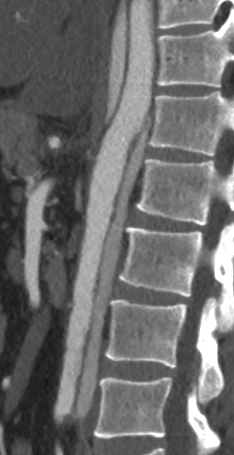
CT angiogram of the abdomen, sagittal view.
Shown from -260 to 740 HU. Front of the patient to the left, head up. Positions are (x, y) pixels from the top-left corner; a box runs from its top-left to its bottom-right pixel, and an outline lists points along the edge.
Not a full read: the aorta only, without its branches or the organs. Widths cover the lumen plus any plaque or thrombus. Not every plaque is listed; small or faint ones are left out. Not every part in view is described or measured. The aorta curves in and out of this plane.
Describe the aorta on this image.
Aorta from the descending thoracic part to the abdominal part outline (124, 0) (149, 0) (151, 30) (159, 35) (152, 42) (149, 124) (124, 207) (110, 291) (103, 303) (91, 400) (82, 417) (57, 422) (55, 406) (66, 345) (62, 334) (69, 322) (64, 314) (67, 300) (74, 296) (96, 157) (112, 123) (106, 116) (109, 68) (113, 33): dissected, though this cut is not the best view of it, cut off-center by this plane. True lumen: outline (133, 0) (150, 1) (154, 56) (149, 106) (144, 127) (133, 135) (126, 150) (112, 212) (102, 237) (92, 289) (92, 311) (84, 334) (73, 402) (70, 411) (59, 419) (55, 416) (55, 406) (86, 232) (90, 183) (103, 139) (118, 111) (126, 84). False lumen: outline (144, 131) (145, 145) (127, 195) (122, 230) (115, 244) (117, 257) (110, 286) (105, 288) (107, 295) (102, 301) (104, 310) (97, 339) (93, 392) (87, 411) (80, 416) (78, 399) (94, 334) (94, 303) (102, 288) (104, 248) (117, 218) (128, 166); outline (122, 4) (125, 13) (124, 68) (117, 100) (108, 117) (106, 115) (109, 109) (107, 104) (110, 92) (111, 70) (109, 68) (113, 58) (113, 33). Non-calcified wall material: outline (68, 300) (72, 301) (73, 306) (68, 317) (64, 314) (69, 306) (66, 304).